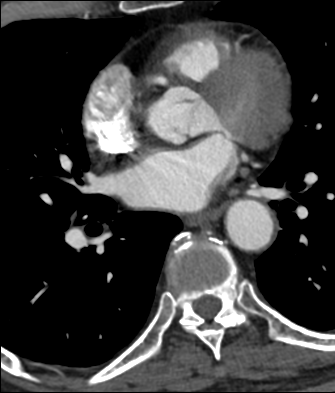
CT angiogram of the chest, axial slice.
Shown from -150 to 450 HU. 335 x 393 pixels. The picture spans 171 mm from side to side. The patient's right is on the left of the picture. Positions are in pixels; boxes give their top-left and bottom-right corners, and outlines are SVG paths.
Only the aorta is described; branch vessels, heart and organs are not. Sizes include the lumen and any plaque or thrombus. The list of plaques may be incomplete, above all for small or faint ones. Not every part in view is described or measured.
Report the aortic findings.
Descending thoracic aorta x1=227 y1=200 x2=279 y2=253: not aneurysmal, dissected or narrowed, 29 x 26 mm. Lumen: about 300 HU. Non-calcified wall material: (x=275, y=230), along the left wall, near 40 HU.